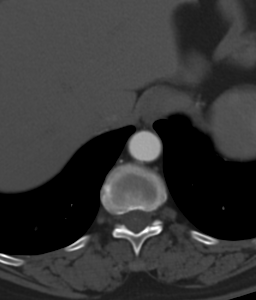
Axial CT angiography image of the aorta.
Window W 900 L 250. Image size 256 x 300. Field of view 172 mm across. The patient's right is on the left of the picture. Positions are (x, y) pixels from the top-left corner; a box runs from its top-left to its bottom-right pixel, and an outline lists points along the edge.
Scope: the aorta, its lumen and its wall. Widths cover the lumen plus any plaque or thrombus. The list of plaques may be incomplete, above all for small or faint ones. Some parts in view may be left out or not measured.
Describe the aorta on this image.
Aorta: (129, 131)-(160, 160)
- finding: no aneurysm, dissection or stenosis
- size: about 21 mm across